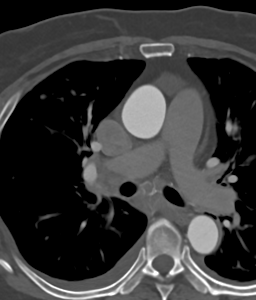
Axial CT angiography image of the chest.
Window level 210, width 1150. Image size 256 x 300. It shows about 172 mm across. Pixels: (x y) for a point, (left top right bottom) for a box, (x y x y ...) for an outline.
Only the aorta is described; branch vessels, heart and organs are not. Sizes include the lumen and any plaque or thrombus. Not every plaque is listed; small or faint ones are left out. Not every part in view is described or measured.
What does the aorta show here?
Ascending aorta (121 85 165 138): not aneurysmal, dissected or narrowed, short axis about 29 mm (oblique cut).
Descending thoracic aorta (187 215 218 253): normal, short axis about 21 mm (oblique cut).